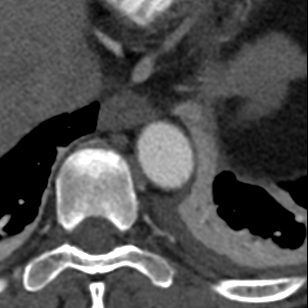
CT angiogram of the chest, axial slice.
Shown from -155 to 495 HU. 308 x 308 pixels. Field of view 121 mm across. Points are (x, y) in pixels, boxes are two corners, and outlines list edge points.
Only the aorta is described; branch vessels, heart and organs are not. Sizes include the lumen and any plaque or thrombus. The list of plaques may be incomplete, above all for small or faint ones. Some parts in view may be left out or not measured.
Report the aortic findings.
Descending aorta (140, 126)-(191, 184): unremarkable, short axis about 20 mm (oblique cut). Lumen: near 290 HU.